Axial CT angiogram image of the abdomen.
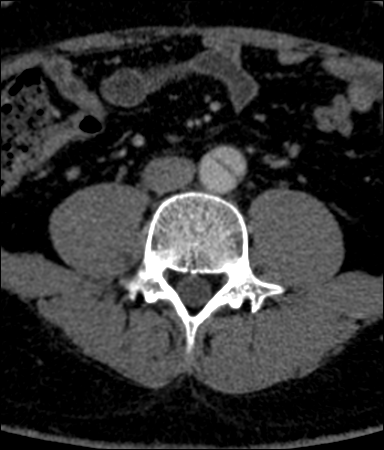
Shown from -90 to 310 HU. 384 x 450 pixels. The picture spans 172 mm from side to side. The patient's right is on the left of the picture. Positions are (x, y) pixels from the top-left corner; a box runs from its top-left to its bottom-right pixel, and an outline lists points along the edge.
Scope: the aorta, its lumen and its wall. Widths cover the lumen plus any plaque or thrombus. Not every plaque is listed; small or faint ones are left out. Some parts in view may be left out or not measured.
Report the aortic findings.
Abdominal aorta (201, 149)-(242, 192): dissection, measuring 21 by 17 mm. True lumen: (232, 159), on the left anterior side. False lumen: outline (206, 156) (233, 176) (234, 182) (230, 188) (223, 192) (214, 191) (201, 180) (201, 165), on the right posterior side, near 150 HU.